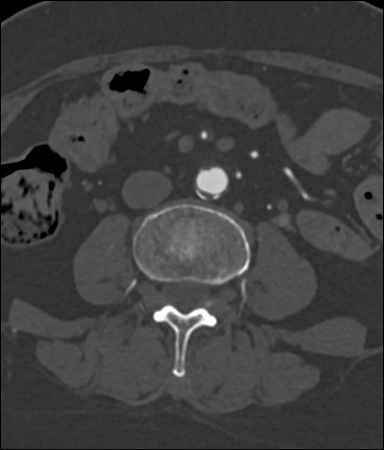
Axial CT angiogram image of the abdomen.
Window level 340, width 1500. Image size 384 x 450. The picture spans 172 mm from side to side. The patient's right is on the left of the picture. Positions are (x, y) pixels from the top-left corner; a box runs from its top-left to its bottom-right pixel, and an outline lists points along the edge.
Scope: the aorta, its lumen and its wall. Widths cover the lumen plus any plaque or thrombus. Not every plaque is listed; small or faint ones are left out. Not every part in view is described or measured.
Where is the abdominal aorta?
(197, 167)-(227, 198).
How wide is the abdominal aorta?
About 15 mm across.
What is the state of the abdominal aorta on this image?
Not aneurysmal, dissected or narrowed.
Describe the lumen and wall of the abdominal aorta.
Patent lumen: outline (211, 167) (214, 167) (215, 171) (224, 171) (227, 176) (227, 186) (213, 194) (197, 186) (198, 173), near 740 HU.